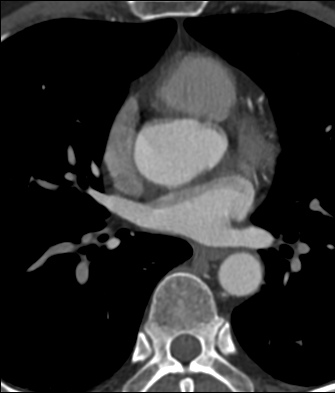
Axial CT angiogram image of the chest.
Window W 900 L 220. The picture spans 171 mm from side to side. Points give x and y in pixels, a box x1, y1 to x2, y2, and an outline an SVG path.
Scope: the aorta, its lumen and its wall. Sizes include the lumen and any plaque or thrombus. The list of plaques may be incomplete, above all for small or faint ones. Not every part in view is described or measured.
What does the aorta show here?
Proximal ascending aorta x1=134 y1=119 x2=226 y2=186: no dissection or stenosis seen; the true width is hard to judge on this cut, short axis about 33 mm (oblique cut).
Descending thoracic aorta x1=219 y1=253 x2=260 y2=294: no aneurysm, dissection or stenosis, measuring 22 by 21 mm.